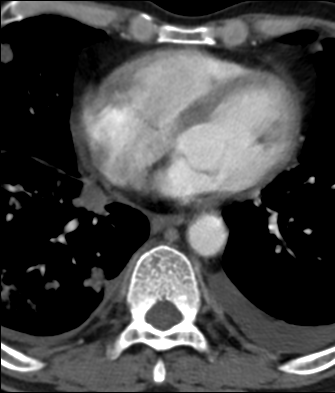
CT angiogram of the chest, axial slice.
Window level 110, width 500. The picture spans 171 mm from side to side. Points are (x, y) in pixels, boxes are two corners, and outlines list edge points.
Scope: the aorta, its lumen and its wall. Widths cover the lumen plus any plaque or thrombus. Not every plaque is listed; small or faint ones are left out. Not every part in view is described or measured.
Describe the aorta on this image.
Descending aorta (190, 215)-(224, 253): single lumen, without aneurysm or stenosis, diameter about 19 mm. Patent lumen: near 230 HU.